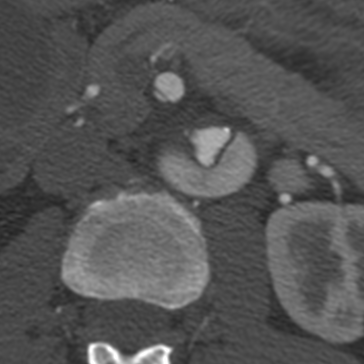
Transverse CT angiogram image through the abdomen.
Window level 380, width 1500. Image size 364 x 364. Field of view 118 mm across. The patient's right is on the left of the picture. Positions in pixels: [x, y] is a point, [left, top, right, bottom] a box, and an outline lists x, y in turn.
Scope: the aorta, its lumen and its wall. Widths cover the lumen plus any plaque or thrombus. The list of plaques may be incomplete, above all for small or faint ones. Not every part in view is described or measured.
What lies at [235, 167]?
False lumen of the abdominal aorta.
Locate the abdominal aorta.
[160, 126, 256, 198].
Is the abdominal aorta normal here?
Dissection.
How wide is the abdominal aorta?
Short axis about 23 mm (oblique cut).
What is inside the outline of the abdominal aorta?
True lumen: outline [210, 126, 222, 126, 228, 136, 216, 145, 217, 153, 212, 158, 197, 158, 191, 135, 196, 128], on the anterior side, near 590 HU. False lumen: outline [237, 132, 244, 133, 256, 153, 256, 166, 237, 191, 216, 198, 192, 196, 176, 189, 160, 172, 160, 158, 166, 155, 175, 155, 197, 167, 212, 160, 214, 168], on the posterior side, near 380 HU.